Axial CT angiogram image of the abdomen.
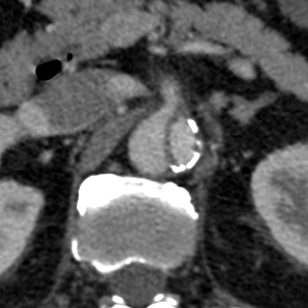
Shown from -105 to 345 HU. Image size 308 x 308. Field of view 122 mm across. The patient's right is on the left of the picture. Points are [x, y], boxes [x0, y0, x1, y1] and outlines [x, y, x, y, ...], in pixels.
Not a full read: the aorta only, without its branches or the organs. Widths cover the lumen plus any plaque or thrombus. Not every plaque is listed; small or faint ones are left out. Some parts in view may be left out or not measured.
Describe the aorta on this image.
Abdominal aorta outline [162, 108, 172, 108, 181, 117, 190, 118, 194, 122, 201, 139, 199, 155, 185, 170, 163, 170, 159, 173, 141, 171, 129, 154, 129, 141, 135, 130]: dissected, with a true and a false lumen, measuring 29 by 25 mm. True lumen: outline [162, 108, 174, 110, 164, 129, 164, 158, 167, 163, 159, 173, 141, 171, 129, 154, 129, 141, 135, 130], along the right wall, near 170 HU. False lumen: [181, 141], on the left side, about 190 HU. Calcified plaque: [176, 169], on the left posterior side; [192, 124], on the left anterior side; [198, 142], along the left wall.